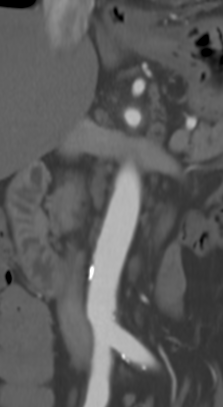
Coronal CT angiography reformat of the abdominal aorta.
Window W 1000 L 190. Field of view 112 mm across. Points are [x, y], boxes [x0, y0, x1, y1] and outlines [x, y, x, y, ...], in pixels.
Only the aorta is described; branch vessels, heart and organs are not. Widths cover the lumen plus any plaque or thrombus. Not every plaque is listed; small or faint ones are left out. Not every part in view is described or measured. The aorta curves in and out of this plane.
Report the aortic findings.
Abdominal aorta outline [124, 166, 133, 166, 139, 177, 140, 189, 137, 219, 116, 289, 115, 320, 126, 332, 129, 332, 130, 336, 103, 354, 93, 354, 93, 333, 86, 315, 90, 265, 93, 263, 97, 239, 101, 233, 116, 178]: single lumen, without aneurysm or stenosis, greatest width here about 16 mm. Wall calcification: [91, 270].